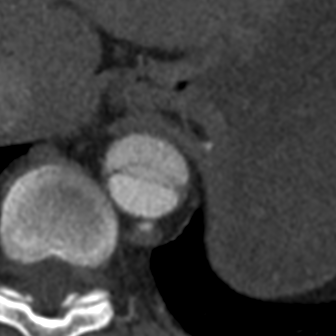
CT angiography of the aorta, axial slice.
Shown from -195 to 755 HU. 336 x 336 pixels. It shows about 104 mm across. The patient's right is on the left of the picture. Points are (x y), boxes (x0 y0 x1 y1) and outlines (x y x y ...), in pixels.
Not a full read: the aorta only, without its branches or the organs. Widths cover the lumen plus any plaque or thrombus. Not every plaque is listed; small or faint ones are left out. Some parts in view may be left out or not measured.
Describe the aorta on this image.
Aorta outline (130 135 149 135 166 141 182 157 187 170 176 205 156 218 130 214 108 188 105 158 117 141): dissection, with two lumens, 27 x 24 mm. True lumen: outline (141 167 165 174 178 194 176 205 156 218 130 214 108 188 112 174), on the posterior side. False lumen: outline (130 135 149 135 166 141 184 161 187 170 184 183 173 184 165 173 149 166 123 171 106 164 110 148), along the anterior wall, near 340 HU.